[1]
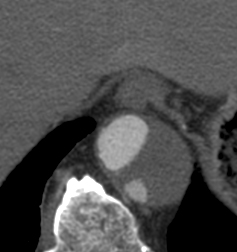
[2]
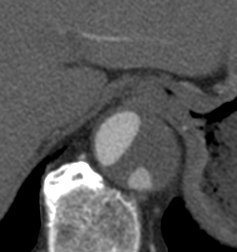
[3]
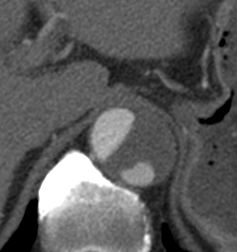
Axial CT angiography series of the aorta from top to bottom.
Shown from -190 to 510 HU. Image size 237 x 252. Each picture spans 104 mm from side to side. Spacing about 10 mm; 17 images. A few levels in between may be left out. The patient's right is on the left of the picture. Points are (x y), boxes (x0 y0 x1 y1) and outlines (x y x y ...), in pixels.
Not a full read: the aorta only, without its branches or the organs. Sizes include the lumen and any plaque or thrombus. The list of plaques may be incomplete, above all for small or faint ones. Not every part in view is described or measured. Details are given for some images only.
Image 1. Aorta (97 111 189 204): dissection, about 35 mm wide, cut at a slant. True lumen: (121 140), on the right anterior side. False lumen: (136 190), on the posterior side, about 200 HU. Non-calcified wall material: (107 122), on the right anterior side; (163 165), on the left posterior side.
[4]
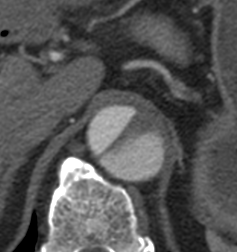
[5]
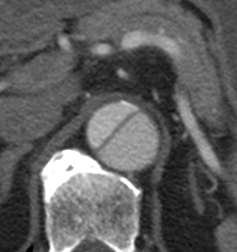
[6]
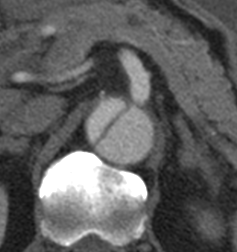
Image 6. Aorta (86 85 151 163): dissected, with a true and a false lumen, 33 x 29 mm. True lumen: (102 117), on the right anterior side; (139 93), on the left anterior side. False lumen: (119 144), on the posterior side, near 230 HU.
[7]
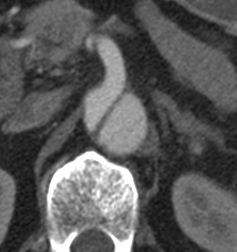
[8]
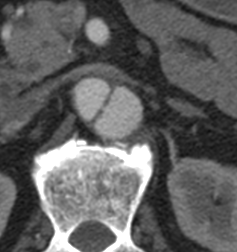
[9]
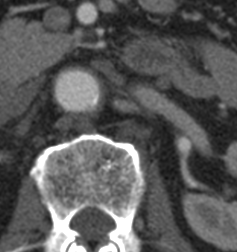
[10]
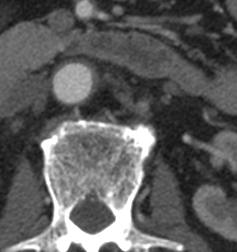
Image 8. Abdominal aorta (74 79 140 137): dissected, with a true and a false lumen, short axis about 22 mm (oblique cut). True lumen: (90 95), along the right anterior wall. False lumen: (121 115), on the left posterior side, near 240 HU.
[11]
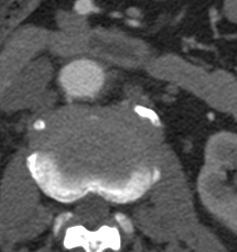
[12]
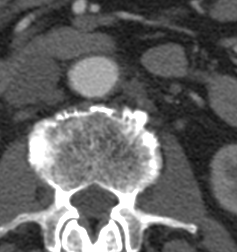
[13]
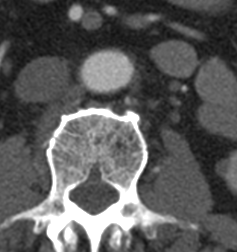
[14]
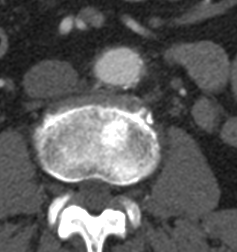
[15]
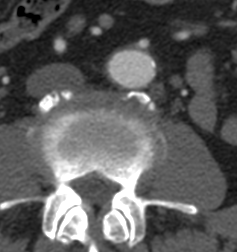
Image 13. Abdominal aorta (82 51 133 92): single lumen, without aneurysm or stenosis, about 18 mm wide, cut at a slant.
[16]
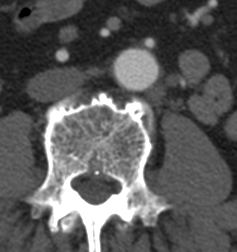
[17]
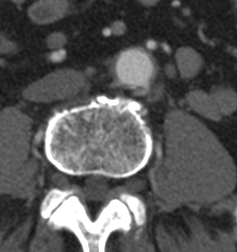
Image 16. Abdominal aorta (114 48 157 90): no aneurysm, dissection or stenosis, about 19 mm across.
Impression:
Dissection of the aorta, seen from images 1 to 8, widest on image 1 (short axis about 35 mm).